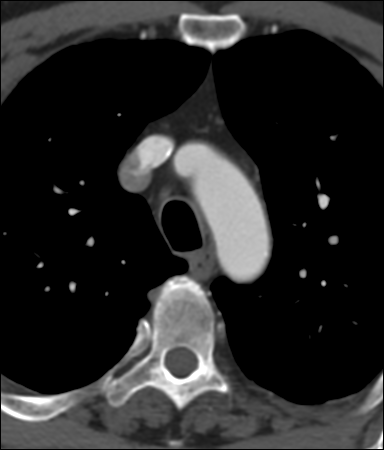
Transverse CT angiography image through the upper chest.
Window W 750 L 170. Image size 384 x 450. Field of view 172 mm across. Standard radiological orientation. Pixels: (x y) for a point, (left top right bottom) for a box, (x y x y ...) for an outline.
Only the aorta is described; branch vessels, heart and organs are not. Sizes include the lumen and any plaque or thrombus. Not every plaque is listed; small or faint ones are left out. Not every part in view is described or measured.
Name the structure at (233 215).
Contrast-filled lumen of the aortic arch.
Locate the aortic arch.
Outline (188 144 203 144 232 164 245 177 257 197 266 225 267 256 260 270 251 278 234 278 222 266 215 236 194 191 194 179 180 174 176 169 174 158 177 152).
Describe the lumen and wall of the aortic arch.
Contrast-filled lumen: about 350 HU.
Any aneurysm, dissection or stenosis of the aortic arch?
No aneurysm, dissection or stenosis.
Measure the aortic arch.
Cut lengthwise, about 24 mm wide.